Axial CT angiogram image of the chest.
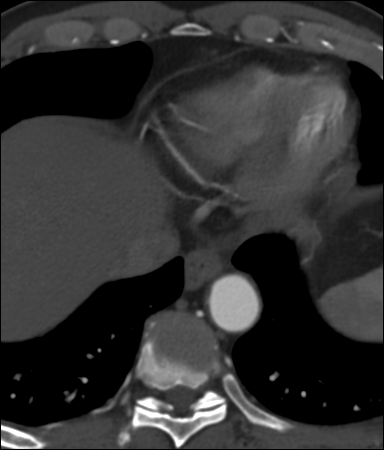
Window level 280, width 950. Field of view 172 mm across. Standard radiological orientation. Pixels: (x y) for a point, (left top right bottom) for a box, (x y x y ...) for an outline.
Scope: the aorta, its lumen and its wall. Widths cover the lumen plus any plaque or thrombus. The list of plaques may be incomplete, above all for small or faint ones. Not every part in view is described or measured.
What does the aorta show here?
Descending aorta (206 273 258 330): single lumen, without aneurysm or stenosis, diameter about 25 mm.